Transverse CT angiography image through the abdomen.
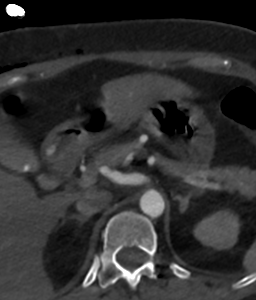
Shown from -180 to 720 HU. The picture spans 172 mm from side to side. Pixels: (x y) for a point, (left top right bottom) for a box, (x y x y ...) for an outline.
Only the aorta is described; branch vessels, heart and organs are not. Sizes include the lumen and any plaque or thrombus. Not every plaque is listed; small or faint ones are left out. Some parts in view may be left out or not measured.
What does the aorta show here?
Abdominal aorta outline (150 190 157 192 163 201 162 211 156 216 151 216 141 208 141 198): unremarkable, measuring 18 by 15 mm. Contrast-filled lumen: about 400 HU.